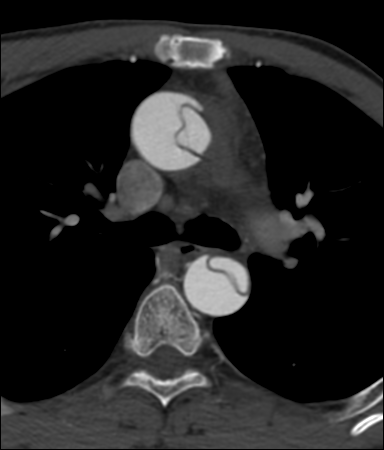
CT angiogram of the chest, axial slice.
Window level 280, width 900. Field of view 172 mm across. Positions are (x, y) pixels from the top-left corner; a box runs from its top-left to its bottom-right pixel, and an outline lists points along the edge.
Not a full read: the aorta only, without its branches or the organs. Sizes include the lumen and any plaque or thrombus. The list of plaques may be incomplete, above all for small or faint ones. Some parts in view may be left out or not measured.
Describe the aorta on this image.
Ascending aorta (132, 93)-(237, 189): dissection, short axis about 39 mm (oblique cut). True lumen: (196, 135). False lumen: outline (155, 93) (194, 96) (201, 105) (201, 110) (196, 111) (189, 102) (182, 102) (179, 116) (185, 126) (176, 135) (177, 145) (191, 158) (197, 158) (196, 162) (186, 167) (167, 170) (148, 162) (137, 148) (132, 137) (134, 115) (140, 105), on the right side, near 450 HU. Non-calcified plaque or thrombus: outline (198, 96) (215, 102) (227, 114) (237, 144) (237, 160) (233, 170) (221, 183) (208, 189) (188, 188) (169, 174) (169, 171) (181, 170) (195, 164) (212, 136) (206, 122) (199, 115) (203, 106) (198, 101), along the left posterior wall, about 50 HU.
Descending thoracic aorta (185, 257)-(246, 314): dissection, with two lumens, about 28 mm across. True lumen: outline (212, 258) (230, 258) (240, 264) (246, 273) (246, 290) (243, 291) (235, 285) (225, 272) (212, 262), on the left anterior side, near 490 HU. False lumen: outline (199, 257) (206, 257) (207, 268) (212, 272) (222, 273) (236, 287) (236, 291) (245, 296) (239, 308) (227, 314) (209, 314) (195, 308) (189, 302) (185, 295) (185, 276) (188, 265), about 500 HU.
Stanford type A dissection, since it involves the ascending aorta.